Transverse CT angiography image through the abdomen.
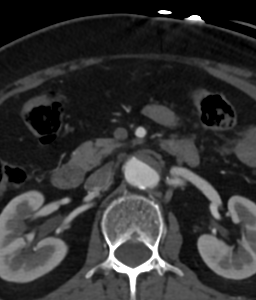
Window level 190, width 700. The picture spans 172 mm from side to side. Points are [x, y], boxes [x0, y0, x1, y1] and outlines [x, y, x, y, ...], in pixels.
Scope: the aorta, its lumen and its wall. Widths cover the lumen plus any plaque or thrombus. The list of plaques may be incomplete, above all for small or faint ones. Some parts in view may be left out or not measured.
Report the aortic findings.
Abdominal aorta [123, 155, 160, 190]: single lumen, without aneurysm or stenosis, about 25 mm across. Contrast-filled lumen: outline [132, 157, 146, 164, 156, 172, 158, 180, 152, 187, 134, 185, 126, 179, 125, 166], about 310 HU. Non-calcified wall material: outline [135, 155, 146, 155, 153, 158, 160, 167, 160, 175, 159, 176, 157, 172, 146, 163, 136, 158], along the left anterior wall.